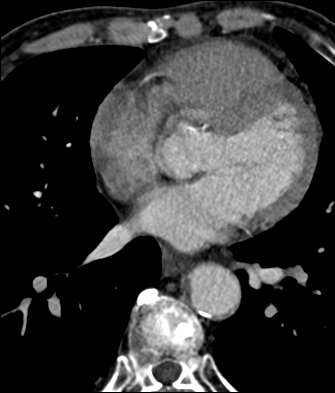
Transverse CT angiography image through the chest.
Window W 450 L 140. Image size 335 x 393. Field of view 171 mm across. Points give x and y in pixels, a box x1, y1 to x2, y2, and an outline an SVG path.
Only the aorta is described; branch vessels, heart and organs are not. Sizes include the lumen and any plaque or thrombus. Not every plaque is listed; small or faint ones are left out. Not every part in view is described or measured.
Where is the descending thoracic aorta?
x1=185 y1=263 x2=240 y2=319.
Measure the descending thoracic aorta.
Diameter about 28 mm.
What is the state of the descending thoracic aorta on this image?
Not aneurysmal, dissected or narrowed.
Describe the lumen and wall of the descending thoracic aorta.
Patent lumen: near 220 HU. Non-calcified wall material: (x=188, y=290), on the right side. Wall calcification: (x=202, y=313), on the posterior side.